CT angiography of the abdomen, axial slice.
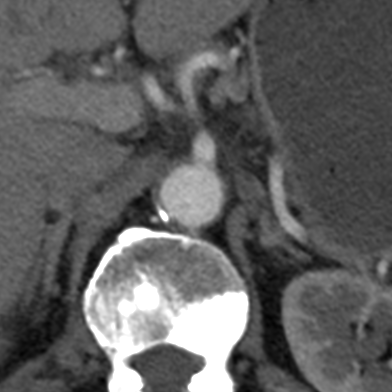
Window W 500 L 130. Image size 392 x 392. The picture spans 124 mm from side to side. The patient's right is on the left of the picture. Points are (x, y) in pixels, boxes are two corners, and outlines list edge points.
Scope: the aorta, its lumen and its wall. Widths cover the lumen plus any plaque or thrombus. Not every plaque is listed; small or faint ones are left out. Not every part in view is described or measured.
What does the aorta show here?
Abdominal aorta (155, 164)-(221, 228): not aneurysmal, dissected or narrowed, 22 x 21 mm. Lumen: near 220 HU. Wall calcification: (164, 216), along the right posterior wall.